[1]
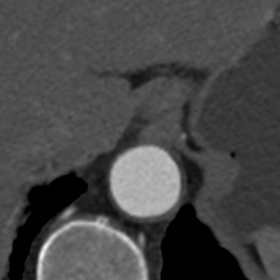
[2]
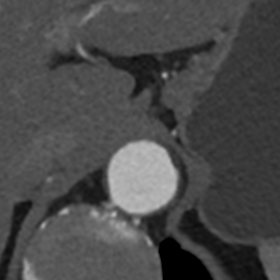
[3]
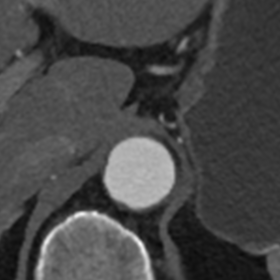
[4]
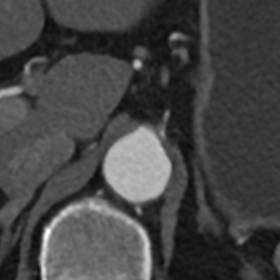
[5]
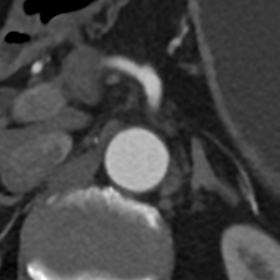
Consecutive axial CT angiogram images running from head to feet.
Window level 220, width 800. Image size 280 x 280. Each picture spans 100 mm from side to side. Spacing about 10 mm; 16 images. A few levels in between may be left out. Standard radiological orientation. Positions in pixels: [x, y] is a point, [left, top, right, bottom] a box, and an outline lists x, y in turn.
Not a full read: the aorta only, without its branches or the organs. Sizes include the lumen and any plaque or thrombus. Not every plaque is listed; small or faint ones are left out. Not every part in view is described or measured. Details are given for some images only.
Image 2. Aorta [108, 142, 175, 212]: no aneurysm, dissection or stenosis, measuring 26 by 24 mm.
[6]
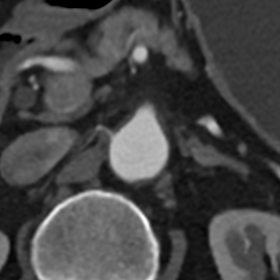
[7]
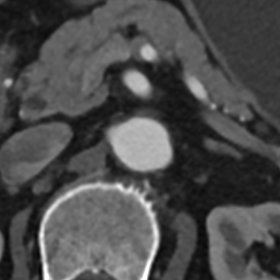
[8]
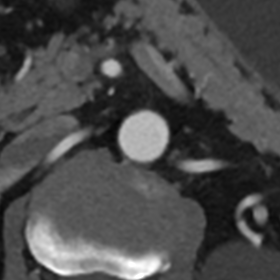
Image 8. Abdominal aorta [119, 112, 167, 160]: single lumen, without aneurysm or stenosis, about 17 mm across.
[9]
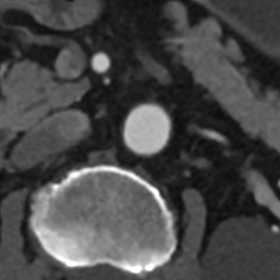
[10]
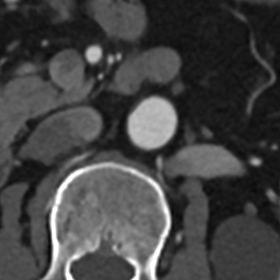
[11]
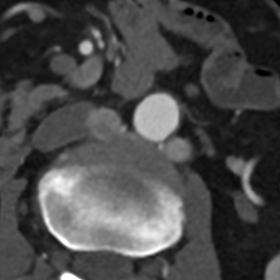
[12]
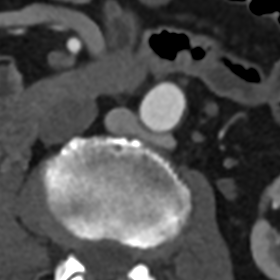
Image 9. Abdominal aorta [125, 106, 169, 152]: single lumen, without aneurysm or stenosis, diameter about 17 mm.
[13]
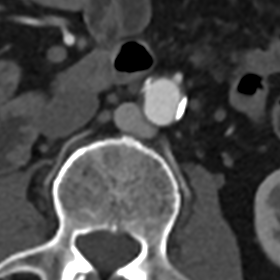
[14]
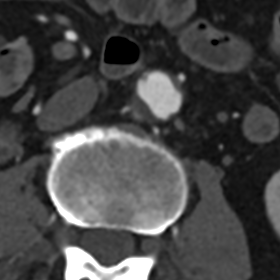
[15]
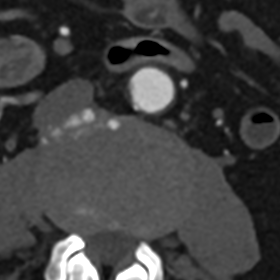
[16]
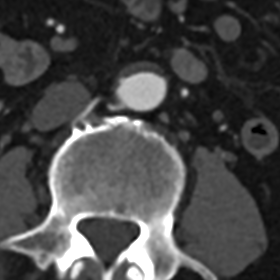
Image 14. Abdominal aorta [134, 72, 180, 118]: single lumen, without aneurysm or stenosis, 17 x 16 mm. Patent lumen: [161, 96]. Non-calcified plaque or thrombus: [142, 107], on the right posterior side.
Summary:
No aneurysm, dissection or stenosis on these images. Atherosclerosis, with calcified and non-calcified wall material.